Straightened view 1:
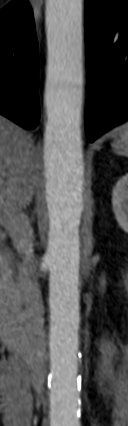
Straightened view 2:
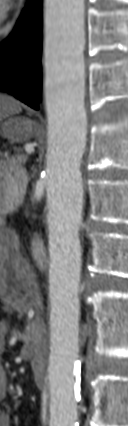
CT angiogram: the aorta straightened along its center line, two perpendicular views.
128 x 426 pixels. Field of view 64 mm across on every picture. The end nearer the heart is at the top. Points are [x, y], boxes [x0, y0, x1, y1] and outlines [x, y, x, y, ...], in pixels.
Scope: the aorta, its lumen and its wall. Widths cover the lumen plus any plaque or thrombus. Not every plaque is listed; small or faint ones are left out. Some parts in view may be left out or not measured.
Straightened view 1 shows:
Aorta from the descending thoracic part to the abdominal part [43, 0, 83, 425]: no aneurysm, dissection or stenosis, greatest width here about 20 mm. Wall calcification: [49, 377]; [78, 414]; [79, 355]; [79, 380].
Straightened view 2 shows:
Aorta from the descending thoracic part to the abdominal part [43, 0, 86, 425]: no aneurysm, dissection or stenosis, up to about 20 mm wide on this picture. Wall calcification: [76, 425]; [77, 367].
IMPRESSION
No aneurysm, dissection or stenosis here. Atherosclerosis, with aortic wall calcification.